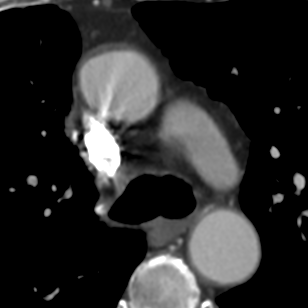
CT angiography of the chest, axial slice.
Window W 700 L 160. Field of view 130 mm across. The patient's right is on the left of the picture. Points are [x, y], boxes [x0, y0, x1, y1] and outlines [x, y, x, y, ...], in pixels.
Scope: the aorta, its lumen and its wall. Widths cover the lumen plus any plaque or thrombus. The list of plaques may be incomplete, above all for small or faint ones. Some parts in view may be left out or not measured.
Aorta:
Ascending aorta [82, 51, 157, 120]: no aneurysm, dissection or stenosis, measuring 33 by 28 mm. Contrast-filled lumen: about 250 HU.
Descending aorta [190, 211, 257, 282]: no aneurysm, dissection or stenosis, about 30 mm across. Contrast-filled lumen: about 260 HU.
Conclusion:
No aneurysm, dissection or stenosis here.